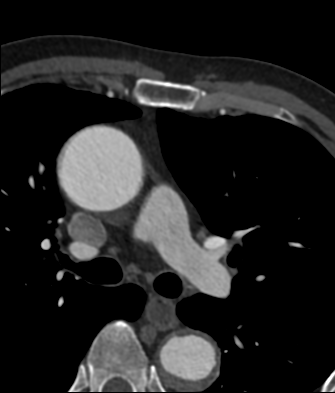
Axial CT angiography image of the chest.
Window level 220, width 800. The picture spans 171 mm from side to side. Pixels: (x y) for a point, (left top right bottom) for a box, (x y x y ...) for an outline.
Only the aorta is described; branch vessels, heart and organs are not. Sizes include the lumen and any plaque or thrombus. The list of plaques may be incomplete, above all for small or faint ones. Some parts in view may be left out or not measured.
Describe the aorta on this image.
Ascending aorta (59 126 142 210): mild dilatation, measuring 44 by 43 mm.
Descending thoracic aorta (159 328 219 389): mildly dilated, partly outside the picture. Lumen: outline (186 335 200 337 209 342 214 349 211 370 203 378 185 379 172 374 160 357 162 348 170 338 185 337), near 350 HU. Non-calcified wall material: (185 384), along the posterior wall; (198 333), on the left anterior side.